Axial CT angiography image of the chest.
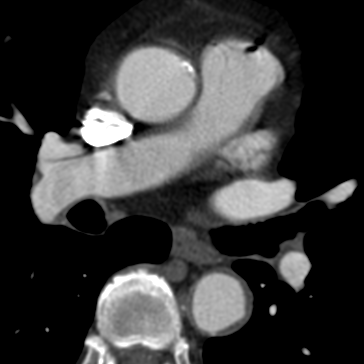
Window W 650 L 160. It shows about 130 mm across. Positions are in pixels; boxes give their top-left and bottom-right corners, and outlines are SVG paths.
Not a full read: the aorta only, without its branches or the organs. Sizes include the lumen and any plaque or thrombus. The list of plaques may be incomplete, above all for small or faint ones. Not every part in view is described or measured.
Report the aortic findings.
Ascending aorta: (x=182, y=72)
- finding: no dissection or stenosis seen
Descending aorta: x1=194 y1=273 x2=244 y2=330
- finding: not aneurysmal, dissected or narrowed
- size: diameter about 20 mm
- lumen: near 280 HU